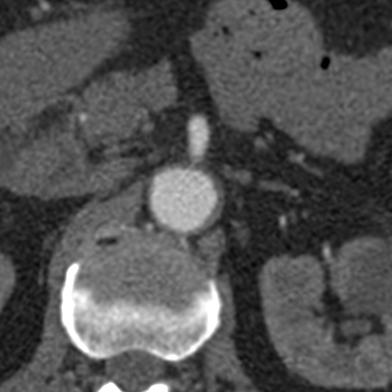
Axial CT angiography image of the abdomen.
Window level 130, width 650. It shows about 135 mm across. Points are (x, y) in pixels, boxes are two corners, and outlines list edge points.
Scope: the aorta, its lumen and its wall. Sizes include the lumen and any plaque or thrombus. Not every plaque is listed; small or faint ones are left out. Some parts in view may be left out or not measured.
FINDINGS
Abdominal aorta outline (185, 166) (210, 170) (224, 190) (220, 216) (211, 225) (191, 231) (173, 229) (163, 223) (151, 204) (153, 176) (157, 172): not aneurysmal, dissected or narrowed, diameter about 25 mm. Lumen: outline (173, 170) (199, 172) (214, 191) (211, 213) (191, 231) (173, 229) (153, 211) (151, 180). Non-calcified wall material: outline (201, 168) (210, 170) (224, 190) (222, 212) (211, 225) (205, 225) (204, 221) (215, 206) (215, 191) (208, 178) (200, 173), along the left wall.
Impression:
No aneurysm, dissection or stenosis here. Non-calcified plaque or thrombus.